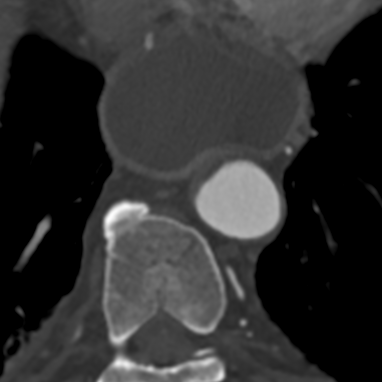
Axial CT angiography image of the chest.
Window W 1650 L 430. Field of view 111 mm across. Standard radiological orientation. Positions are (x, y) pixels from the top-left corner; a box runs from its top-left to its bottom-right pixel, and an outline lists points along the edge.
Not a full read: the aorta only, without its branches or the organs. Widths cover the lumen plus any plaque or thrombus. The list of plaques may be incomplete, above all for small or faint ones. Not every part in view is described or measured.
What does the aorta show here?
Descending aorta (196, 160)-(280, 239): not aneurysmal, dissected or narrowed, diameter about 24 mm. Contrast-filled lumen: near 670 HU.